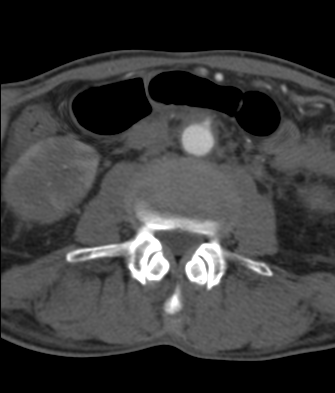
CT angiogram of the abdomen, axial slice.
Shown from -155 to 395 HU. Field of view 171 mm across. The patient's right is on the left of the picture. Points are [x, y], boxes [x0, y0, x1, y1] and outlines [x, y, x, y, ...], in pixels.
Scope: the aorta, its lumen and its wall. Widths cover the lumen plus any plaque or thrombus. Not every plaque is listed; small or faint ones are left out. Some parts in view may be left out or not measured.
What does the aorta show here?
Abdominal aorta [182, 123, 213, 155]: single lumen, without aneurysm or stenosis, diameter about 17 mm. Contrast-filled lumen: about 240 HU.